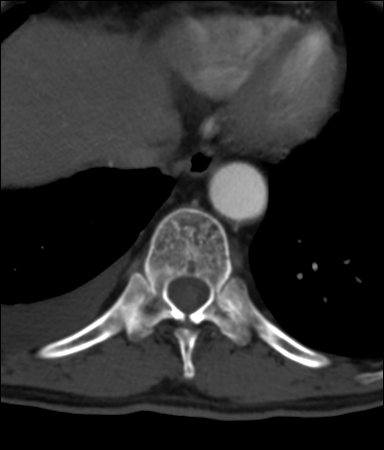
CT angiography of the aorta, axial slice.
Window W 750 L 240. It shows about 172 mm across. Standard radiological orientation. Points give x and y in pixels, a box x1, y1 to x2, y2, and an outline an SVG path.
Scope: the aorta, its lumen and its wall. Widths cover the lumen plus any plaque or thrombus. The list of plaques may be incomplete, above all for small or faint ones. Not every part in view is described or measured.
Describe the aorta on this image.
[{"segment": "aorta", "location": "x1=212 y1=165 x2=264 y2=218", "finding": "single lumen, without aneurysm or stenosis", "size": "25 x 24 mm", "lumen": "near 360 HU"}]